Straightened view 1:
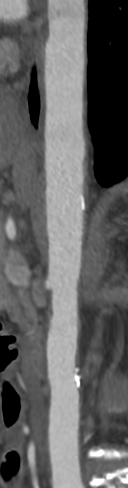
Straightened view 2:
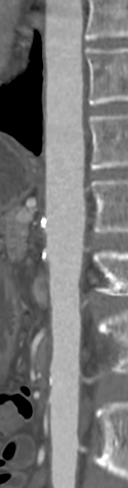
Straightened (curved planar) CT angiogram reformats of the aorta in two planes at right angles.
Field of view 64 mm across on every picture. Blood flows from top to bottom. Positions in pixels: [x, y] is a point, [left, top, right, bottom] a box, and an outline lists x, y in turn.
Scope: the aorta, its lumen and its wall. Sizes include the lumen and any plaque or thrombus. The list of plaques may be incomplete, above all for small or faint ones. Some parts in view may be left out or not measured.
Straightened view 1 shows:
Aorta from the descending thoracic part to the abdominal part outline [44, 0, 83, 0, 84, 7, 81, 129, 86, 203, 82, 211, 80, 268, 76, 284, 76, 353, 81, 369, 77, 388, 77, 448, 83, 487, 53, 487, 49, 449, 51, 386, 47, 340, 53, 311, 52, 290, 46, 282, 49, 242, 45, 196, 45, 47, 48, 39]: not aneurysmal, dissected or narrowed, greatest width here about 20 mm. Calcified plaque: [77, 379].
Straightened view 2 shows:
Aorta from the descending thoracic part to the abdominal part outline [46, 0, 80, 0, 82, 20, 85, 223, 77, 284, 80, 375, 74, 487, 54, 487, 51, 477, 51, 386, 47, 364, 49, 351, 53, 348, 52, 308, 49, 262, 41, 255, 47, 235, 40, 221, 46, 209]: single lumen, without aneurysm or stenosis, up to about 21 mm wide on this picture. Calcified plaque: [43, 221]; [44, 255]; [51, 380].
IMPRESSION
No aneurysm, dissection or stenosis here. Atherosclerosis, with calcified plaque.